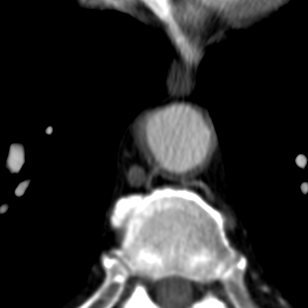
Axial CT angiogram image of the chest.
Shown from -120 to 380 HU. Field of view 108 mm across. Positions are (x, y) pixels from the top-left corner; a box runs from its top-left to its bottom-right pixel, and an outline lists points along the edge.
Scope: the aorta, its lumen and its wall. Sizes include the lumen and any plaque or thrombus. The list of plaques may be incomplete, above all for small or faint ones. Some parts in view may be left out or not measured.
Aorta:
Descending aorta outline (162, 104) (186, 105) (196, 111) (206, 121) (214, 140) (210, 158) (193, 175) (183, 179) (175, 179) (160, 171) (139, 150) (135, 140) (135, 132) (143, 117) (153, 107): single lumen, without aneurysm or stenosis, 28 x 24 mm. Patent lumen: outline (172, 105) (187, 106) (200, 115) (209, 132) (208, 146) (201, 161) (182, 171) (162, 165) (148, 142) (146, 132) (148, 121), near 200 HU. Non-calcified wall material: outline (162, 104) (166, 108) (147, 121) (147, 142) (163, 169) (182, 172) (194, 165) (199, 166) (193, 175) (183, 179) (175, 179) (166, 175) (162, 168) (158, 169) (139, 150) (135, 140) (135, 132) (143, 117) (153, 107), on the right side, about 20 HU.
Impression:
No aneurysm, dissection or stenosis here. Atherosclerosis, with non-calcified plaque or thrombus.